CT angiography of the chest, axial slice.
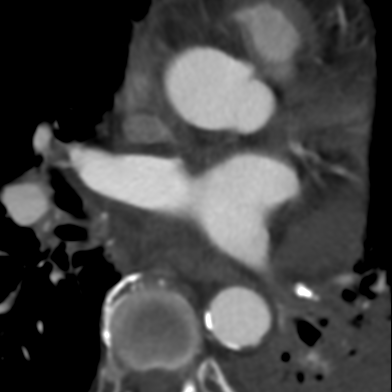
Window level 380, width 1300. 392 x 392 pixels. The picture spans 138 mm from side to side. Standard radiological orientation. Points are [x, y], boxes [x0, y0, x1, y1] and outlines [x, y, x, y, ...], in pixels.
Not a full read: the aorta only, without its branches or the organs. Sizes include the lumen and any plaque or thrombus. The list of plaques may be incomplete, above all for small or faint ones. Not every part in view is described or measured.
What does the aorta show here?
Proximal ascending aorta [196, 86]: no dissection or stenosis seen.
Descending aorta [205, 288, 269, 348]: not aneurysmal, dissected or narrowed, 22 x 21 mm. Lumen: about 640 HU. Calcified plaque: [208, 322], on the right side; [233, 345], on the posterior side.